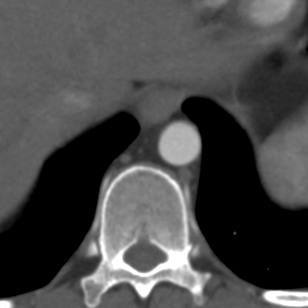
Transverse CT angiography image through the aorta.
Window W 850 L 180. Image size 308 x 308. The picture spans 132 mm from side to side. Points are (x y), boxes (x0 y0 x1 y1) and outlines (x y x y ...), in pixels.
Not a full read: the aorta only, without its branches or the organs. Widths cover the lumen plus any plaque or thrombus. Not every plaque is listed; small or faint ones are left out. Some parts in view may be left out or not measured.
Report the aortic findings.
Aorta outline (174 123 189 125 198 136 198 152 186 163 171 163 160 153 160 138): unremarkable, 18 x 17 mm.